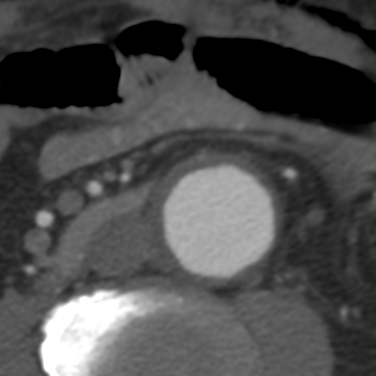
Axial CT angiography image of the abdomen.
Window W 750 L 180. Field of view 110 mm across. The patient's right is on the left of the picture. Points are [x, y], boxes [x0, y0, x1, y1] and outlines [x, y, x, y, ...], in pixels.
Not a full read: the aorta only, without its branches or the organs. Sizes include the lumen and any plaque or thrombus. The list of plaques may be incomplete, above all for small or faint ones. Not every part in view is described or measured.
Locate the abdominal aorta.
[152, 149, 282, 277].
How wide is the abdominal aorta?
Measuring 38 by 37 mm.
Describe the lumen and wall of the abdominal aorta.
Patent lumen: outline [219, 165, 231, 165, 249, 174, 271, 198, 273, 209, 273, 237, 268, 247, 256, 261, 229, 277, 187, 270, 166, 242, 164, 228, 164, 204, 180, 179]. Non-calcified plaque or thrombus: outline [208, 149, 241, 154, 271, 177, 282, 207, 280, 233, 274, 233, 274, 209, 267, 191, 249, 173, 231, 164, 219, 164, 196, 169, 179, 179, 163, 204, 165, 240, 157, 237, 152, 219, 157, 186, 179, 160], along the anterior wall, near 60 HU.
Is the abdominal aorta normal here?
Aneurysmal.